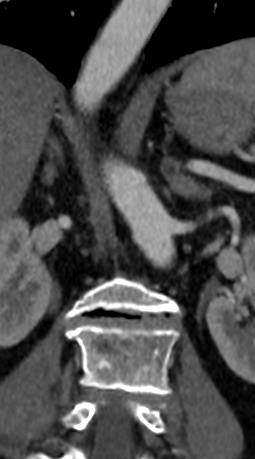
Coronal CT angiography reformat of the abdominal aorta.
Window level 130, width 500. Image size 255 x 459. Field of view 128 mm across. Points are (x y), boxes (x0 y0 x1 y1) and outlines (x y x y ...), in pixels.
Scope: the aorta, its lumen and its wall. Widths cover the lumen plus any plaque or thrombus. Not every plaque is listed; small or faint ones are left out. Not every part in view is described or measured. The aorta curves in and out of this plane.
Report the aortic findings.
Aorta from the descending thoracic part to the diaphragm outline (124 0 167 1 138 50 118 77 103 93 99 94 95 103 79 103 77 84 84 75 89 57 101 40 104 29): single lumen, without aneurysm or stenosis, up to about 19 mm wide on this picture.
Abdominal aorta outline (112 166 124 166 142 174 145 179 143 182 157 199 164 213 173 221 174 228 169 236 171 252 163 262 151 258 146 249 135 240 132 224 119 208 111 184 108 182 108 176 113 170): not aneurysmal, dissected or narrowed, up to about 18 mm wide on this picture.